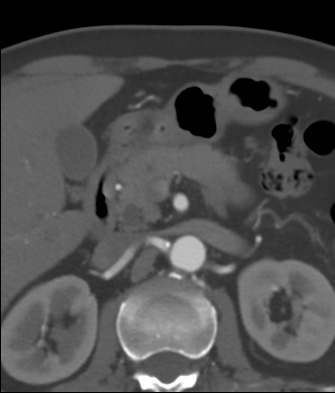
Transverse CT angiogram image through the abdomen.
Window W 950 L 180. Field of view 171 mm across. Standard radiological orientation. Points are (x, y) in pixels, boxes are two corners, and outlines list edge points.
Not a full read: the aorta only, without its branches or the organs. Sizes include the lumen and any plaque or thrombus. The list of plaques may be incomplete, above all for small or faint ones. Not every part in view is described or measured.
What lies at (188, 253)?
Patent lumen of the abdominal aorta.
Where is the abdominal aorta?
Outline (182, 236) (197, 237) (205, 248) (203, 264) (196, 270) (187, 271) (177, 268) (170, 261) (170, 247).
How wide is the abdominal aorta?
Diameter about 19 mm.
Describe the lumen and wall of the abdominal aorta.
Patent lumen: near 410 HU.
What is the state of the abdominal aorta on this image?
Not aneurysmal, dissected or narrowed.